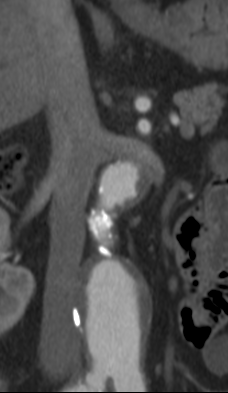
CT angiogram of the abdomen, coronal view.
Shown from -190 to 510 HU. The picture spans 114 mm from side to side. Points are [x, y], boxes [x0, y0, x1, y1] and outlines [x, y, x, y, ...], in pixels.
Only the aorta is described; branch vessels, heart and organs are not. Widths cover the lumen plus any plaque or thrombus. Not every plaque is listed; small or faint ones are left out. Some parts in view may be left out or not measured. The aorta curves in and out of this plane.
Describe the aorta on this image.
Abdominal aorta [71, 165, 152, 376]: aneurysmal dilatation, up to about 38 mm wide on this picture. Lumen: outline [103, 261, 118, 263, 132, 281, 139, 330, 138, 376, 93, 375, 95, 360, 89, 348, 87, 328, 88, 287, 94, 269]; outline [116, 165, 135, 180, 133, 184, 135, 193, 133, 196, 125, 196, 121, 202, 114, 202, 110, 208, 105, 208, 101, 205, 102, 177, 109, 167]. Non-calcified wall material: outline [93, 253, 112, 253, 115, 259, 103, 260, 92, 271, 87, 287, 88, 312, 84, 325, 72, 296, 77, 286, 75, 284, 77, 270, 87, 261, 93, 260, 91, 258]; outline [84, 327, 88, 333, 87, 346, 94, 360, 92, 372, 87, 371, 89, 363, 86, 360, 87, 351, 81, 332]; outline [120, 261, 132, 263, 139, 272, 145, 289, 149, 293, 148, 300, 152, 305, 148, 323, 149, 330, 143, 337, 145, 341, 144, 358, 140, 363, 138, 362, 140, 330, 133, 281, 120, 265]. Calcified plaque: [76, 318]; [94, 227]; [103, 250]; [105, 217].